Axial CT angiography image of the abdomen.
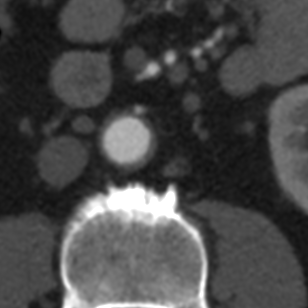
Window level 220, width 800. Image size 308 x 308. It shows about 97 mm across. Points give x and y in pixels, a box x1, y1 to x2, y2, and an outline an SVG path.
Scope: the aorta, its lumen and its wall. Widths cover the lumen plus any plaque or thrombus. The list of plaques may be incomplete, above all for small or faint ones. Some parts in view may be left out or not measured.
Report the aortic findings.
Abdominal aorta x1=105 y1=119 x2=146 y2=161: single lumen, without aneurysm or stenosis, about 14 mm across.